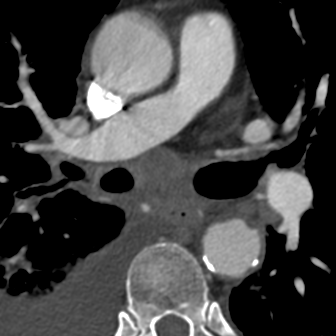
Transverse CT angiogram image through the chest.
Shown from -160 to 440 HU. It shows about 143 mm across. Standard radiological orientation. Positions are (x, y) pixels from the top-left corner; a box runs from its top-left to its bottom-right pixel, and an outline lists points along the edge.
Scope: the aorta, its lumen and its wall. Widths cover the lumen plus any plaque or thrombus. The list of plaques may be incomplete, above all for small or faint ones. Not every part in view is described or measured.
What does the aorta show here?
Proximal ascending aorta: outline (118, 16) (134, 16) (139, 21) (146, 22) (170, 49) (170, 65) (166, 76) (158, 84) (138, 94) (126, 94) (101, 83) (94, 71) (93, 54) (99, 35) (105, 26)
- finding: no aneurysm, dissection or stenosis
- size: measuring 34 by 32 mm
Descending aorta: outline (231, 216) (250, 220) (260, 231) (265, 244) (262, 260) (249, 273) (239, 276) (214, 273) (204, 261) (204, 238) (219, 220)
- finding: no aneurysm, dissection or stenosis
- size: diameter about 26 mm
- lumen: (231, 247), about 220 HU
- non-calcified wall material: (249, 224), on the left anterior side; (262, 247), on the left side
- calcified plaque: (210, 267), on the right posterior side; (255, 262), along the left posterior wall